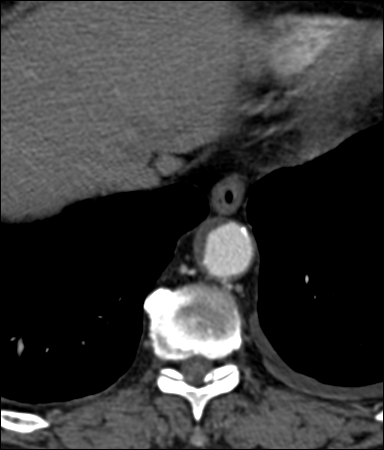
CT angiogram of the aorta, axial slice.
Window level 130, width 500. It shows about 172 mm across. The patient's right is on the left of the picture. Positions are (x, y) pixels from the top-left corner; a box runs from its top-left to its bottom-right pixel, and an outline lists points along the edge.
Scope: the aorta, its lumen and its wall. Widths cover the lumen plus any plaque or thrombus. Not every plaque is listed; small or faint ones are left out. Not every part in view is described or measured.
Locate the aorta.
Outline (214, 218) (238, 221) (248, 231) (251, 239) (252, 254) (246, 268) (227, 278) (207, 272) (197, 262) (194, 254) (195, 234) (207, 221).
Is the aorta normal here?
Not aneurysmal, dissected or narrowed.
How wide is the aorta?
27 x 26 mm.
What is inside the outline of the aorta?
Contrast-filled lumen: outline (230, 222) (234, 222) (243, 237) (251, 243) (251, 257) (242, 272) (226, 277) (212, 275) (203, 263) (207, 237) (216, 228). Non-calcified wall material: (200, 242), along the right anterior wall. Wall calcification: (243, 230), on the left anterior side.